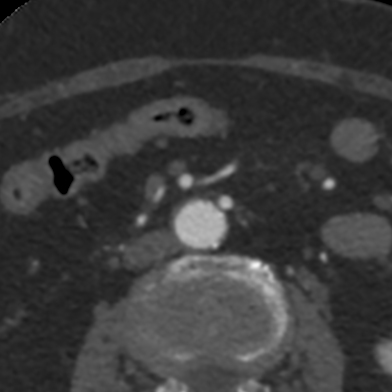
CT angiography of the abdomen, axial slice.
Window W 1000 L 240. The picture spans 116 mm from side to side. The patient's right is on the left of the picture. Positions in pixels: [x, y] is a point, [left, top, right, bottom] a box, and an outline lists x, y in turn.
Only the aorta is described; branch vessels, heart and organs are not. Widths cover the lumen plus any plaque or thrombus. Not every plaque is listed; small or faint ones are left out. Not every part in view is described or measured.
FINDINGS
Abdominal aorta outline [214, 197, 224, 197, 231, 204, 234, 222, 212, 248, 192, 248, 176, 234, 176, 215, 192, 201, 211, 201]: no aneurysm, dissection or stenosis, about 14 mm wide, cut at a slant. Lumen: outline [192, 201, 210, 201, 224, 216, 224, 232, 213, 238, 211, 246, 192, 248, 176, 234, 176, 215], near 420 HU.
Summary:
No aneurysm, dissection or stenosis here.